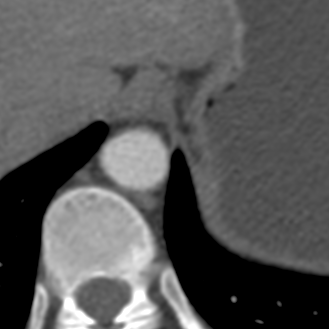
CT angiography of the aorta, axial slice.
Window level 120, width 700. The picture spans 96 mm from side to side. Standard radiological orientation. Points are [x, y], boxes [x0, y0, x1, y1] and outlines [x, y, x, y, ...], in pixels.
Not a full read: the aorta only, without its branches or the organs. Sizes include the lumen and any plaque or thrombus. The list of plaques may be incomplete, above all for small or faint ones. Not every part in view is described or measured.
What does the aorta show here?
Aorta outline [131, 131, 149, 133, 166, 152, 164, 173, 147, 188, 121, 185, 103, 165, 105, 148]: unremarkable, measuring 19 by 17 mm.